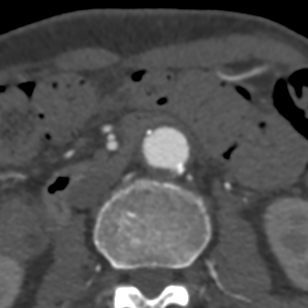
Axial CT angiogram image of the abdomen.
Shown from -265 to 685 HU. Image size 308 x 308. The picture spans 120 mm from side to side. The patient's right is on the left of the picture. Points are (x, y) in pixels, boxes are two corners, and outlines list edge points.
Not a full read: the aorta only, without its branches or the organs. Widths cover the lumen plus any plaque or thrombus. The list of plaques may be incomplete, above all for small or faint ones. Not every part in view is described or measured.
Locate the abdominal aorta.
Outline (161, 126) (178, 126) (191, 139) (189, 166) (177, 178) (159, 178) (147, 166) (145, 132) (149, 128).
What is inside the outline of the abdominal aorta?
Lumen: (167, 148), near 450 HU. Non-calcified wall material: outline (149, 165) (170, 169) (173, 177) (159, 178) (150, 171), on the posterior side.
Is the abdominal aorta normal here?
No aneurysm, dissection or stenosis.
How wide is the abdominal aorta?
Measuring 22 by 19 mm.